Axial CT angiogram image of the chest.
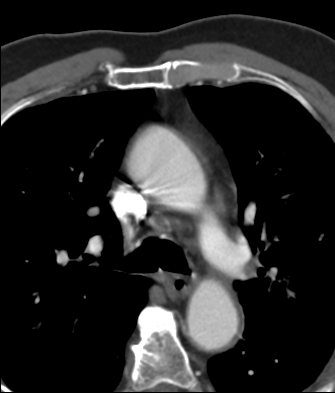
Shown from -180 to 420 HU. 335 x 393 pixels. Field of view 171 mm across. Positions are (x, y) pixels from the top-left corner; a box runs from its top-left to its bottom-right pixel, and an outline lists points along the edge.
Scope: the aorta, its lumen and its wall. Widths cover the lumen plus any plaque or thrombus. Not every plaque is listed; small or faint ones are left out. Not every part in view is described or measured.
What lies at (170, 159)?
Contrast-filled lumen of the ascending aorta.
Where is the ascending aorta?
(136, 130)-(203, 209).
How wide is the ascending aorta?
Short axis about 28 mm (oblique cut).
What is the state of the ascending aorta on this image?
No aneurysm, dissection or stenosis.
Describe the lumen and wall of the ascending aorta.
Contrast-filled lumen: near 260 HU.
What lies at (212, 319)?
Contrast-filled lumen of the descending aorta.
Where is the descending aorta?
(189, 282)-(236, 347).
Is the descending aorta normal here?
Single lumen, without aneurysm or stenosis.
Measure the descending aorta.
Short axis about 24 mm (oblique cut).
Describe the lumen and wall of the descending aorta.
Contrast-filled lumen: near 260 HU.